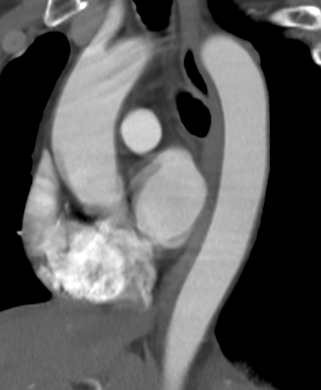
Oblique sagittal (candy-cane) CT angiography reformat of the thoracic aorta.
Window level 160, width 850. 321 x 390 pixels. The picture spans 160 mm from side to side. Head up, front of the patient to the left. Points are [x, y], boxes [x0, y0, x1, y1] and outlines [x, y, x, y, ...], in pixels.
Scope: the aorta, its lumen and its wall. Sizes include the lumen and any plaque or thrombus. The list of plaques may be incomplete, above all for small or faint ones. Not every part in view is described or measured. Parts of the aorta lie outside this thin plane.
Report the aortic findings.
Aorta from the ascending part to the arch [52, 39, 149, 173]: not aneurysmal, dissected or narrowed, up to about 30 mm wide on this picture.
Descending thoracic aorta outline [213, 36, 225, 36, 243, 49, 253, 49, 251, 58, 259, 71, 266, 102, 264, 180, 237, 269, 209, 319, 178, 389, 167, 389, 164, 382, 167, 333, 177, 298, 211, 223, 221, 182, 224, 115, 220, 96, 201, 53, 203, 44]: not aneurysmal, dissected or narrowed, greatest width here about 23 mm. Non-calcified plaque or thrombus: [249, 51].